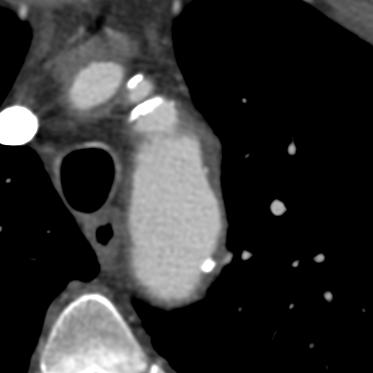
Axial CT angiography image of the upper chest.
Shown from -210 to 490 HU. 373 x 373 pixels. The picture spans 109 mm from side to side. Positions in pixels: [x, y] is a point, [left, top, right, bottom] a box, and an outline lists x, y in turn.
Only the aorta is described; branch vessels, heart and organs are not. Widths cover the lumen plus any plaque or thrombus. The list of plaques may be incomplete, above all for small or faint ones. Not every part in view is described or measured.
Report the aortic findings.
[{"segment": "aortic arch", "location": "[131, 99, 219, 298]", "finding": "wall partly thickened by non-enhancing material", "size": "cut lengthwise, about 26 mm wide", "wall calcification": "[146, 107]; [207, 267]"}]